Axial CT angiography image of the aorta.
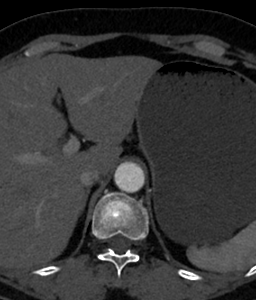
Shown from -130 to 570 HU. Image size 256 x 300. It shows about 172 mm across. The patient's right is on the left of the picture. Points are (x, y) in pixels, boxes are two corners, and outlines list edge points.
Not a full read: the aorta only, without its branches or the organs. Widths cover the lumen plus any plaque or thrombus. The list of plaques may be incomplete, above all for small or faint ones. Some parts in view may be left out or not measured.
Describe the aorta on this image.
Aorta outline (125, 162) (132, 162) (138, 165) (144, 175) (142, 185) (135, 191) (122, 190) (115, 181) (115, 171) (117, 167): not aneurysmal, dissected or narrowed, diameter about 20 mm.